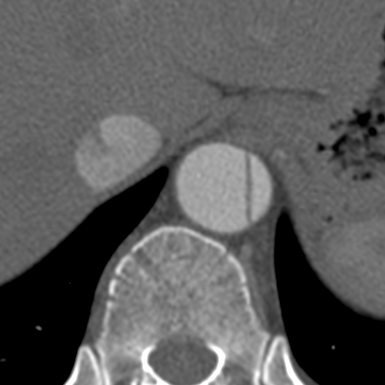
Axial CT angiogram image of the aorta.
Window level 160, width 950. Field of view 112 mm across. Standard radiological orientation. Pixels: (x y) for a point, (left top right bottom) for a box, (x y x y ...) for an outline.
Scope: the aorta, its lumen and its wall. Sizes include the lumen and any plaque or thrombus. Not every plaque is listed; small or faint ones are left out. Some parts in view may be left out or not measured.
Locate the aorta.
(178 144 269 230).
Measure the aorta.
28 x 25 mm.
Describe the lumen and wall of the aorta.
True lumen: outline (251 156 265 168 269 179 267 205 256 218 252 217), on the left side. False lumen: outline (211 144 227 144 244 152 246 223 235 230 215 230 200 224 185 212 178 198 180 166 192 151), near 290 HU.
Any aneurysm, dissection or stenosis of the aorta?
Dissected, with a true and a false lumen.